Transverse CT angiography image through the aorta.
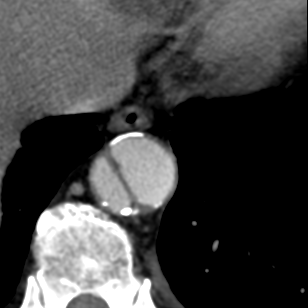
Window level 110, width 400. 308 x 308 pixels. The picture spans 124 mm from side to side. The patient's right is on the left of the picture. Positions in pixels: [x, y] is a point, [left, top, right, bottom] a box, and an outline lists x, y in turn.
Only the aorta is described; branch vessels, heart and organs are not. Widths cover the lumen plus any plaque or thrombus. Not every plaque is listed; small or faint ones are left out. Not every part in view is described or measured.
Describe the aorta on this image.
Aorta: [92, 131, 174, 213]
- finding: dissection, with two lumens
- size: about 33 mm across
- true lumen: [108, 185], on the right posterior side
- false lumen: [148, 170], along the left anterior wall, near 190 HU
- calcified plaque: [105, 203], on the right posterior side; [126, 211], along the posterior wall; [135, 134], along the anterior wall